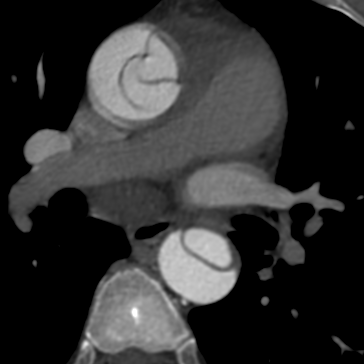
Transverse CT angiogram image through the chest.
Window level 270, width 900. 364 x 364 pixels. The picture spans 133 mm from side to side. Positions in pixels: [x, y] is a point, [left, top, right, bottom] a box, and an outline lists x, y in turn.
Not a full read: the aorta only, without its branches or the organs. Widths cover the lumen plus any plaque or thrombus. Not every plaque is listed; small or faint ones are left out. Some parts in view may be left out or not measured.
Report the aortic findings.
Ascending aorta [91, 27, 178, 123]: dissection, about 33 mm across. True lumen: outline [153, 35, 172, 53, 176, 76, 151, 79, 145, 83, 174, 82, 178, 93, 165, 110, 147, 118, 139, 110, 126, 105, 122, 77, 130, 60, 138, 57, 143, 60, 149, 55, 149, 38], on the left side, about 400 HU. False lumen: outline [130, 27, 150, 31, 149, 47, 143, 53, 134, 53, 123, 64, 117, 77, 117, 82, 124, 88, 125, 105, 138, 111, 141, 115, 139, 119, 106, 114, 97, 105, 98, 99, 91, 86, 94, 55, 117, 32], on the right side, about 390 HU.
Descending thoracic aorta [158, 228, 238, 302]: dissection, with two lumens, about 28 mm across. True lumen: outline [191, 228, 202, 228, 220, 236, 229, 249, 229, 264, 216, 266, 196, 253, 186, 253, 179, 242], on the left anterior side, near 490 HU. False lumen: [192, 279], on the right posterior side, about 500 HU. Non-calcified plaque or thrombus: [235, 264], on the left side.
The ascending aorta is involved: Stanford type A.